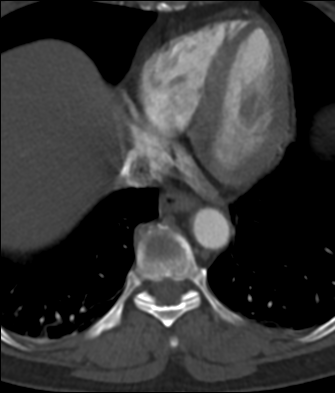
CT angiography of the chest, axial slice.
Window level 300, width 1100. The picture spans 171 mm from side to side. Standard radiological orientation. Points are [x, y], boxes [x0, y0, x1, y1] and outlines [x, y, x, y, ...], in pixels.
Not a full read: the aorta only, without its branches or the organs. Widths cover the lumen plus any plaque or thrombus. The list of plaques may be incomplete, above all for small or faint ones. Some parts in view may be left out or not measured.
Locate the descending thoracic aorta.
[194, 208, 228, 248].
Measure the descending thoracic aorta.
About 18 mm wide, cut at a slant.
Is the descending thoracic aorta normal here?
Normal.
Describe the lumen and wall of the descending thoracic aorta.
Contrast-filled lumen: near 460 HU.